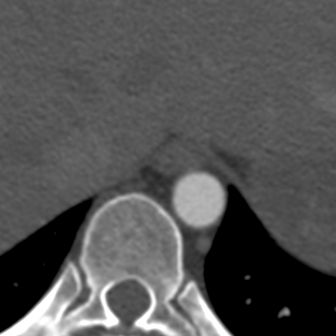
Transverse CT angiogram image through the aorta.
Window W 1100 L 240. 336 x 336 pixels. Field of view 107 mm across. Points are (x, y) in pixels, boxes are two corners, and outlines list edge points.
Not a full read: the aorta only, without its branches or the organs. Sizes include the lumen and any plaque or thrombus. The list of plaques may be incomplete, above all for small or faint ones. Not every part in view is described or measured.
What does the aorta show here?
[{"segment": "aorta", "location": "outline (193, 172) (212, 176) (223, 189) (223, 208) (207, 226) (187, 224) (173, 206) (176, 185)", "finding": "unremarkable", "size": "measuring 18 by 16 mm", "patent lumen": "near 450 HU"}]